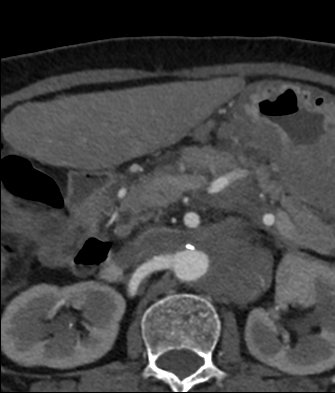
Transverse CT angiography image through the abdomen.
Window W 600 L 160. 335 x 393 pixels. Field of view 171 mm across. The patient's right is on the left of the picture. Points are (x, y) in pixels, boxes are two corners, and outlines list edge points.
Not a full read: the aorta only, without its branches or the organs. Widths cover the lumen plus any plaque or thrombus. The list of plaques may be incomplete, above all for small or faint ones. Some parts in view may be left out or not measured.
FINDINGS
Abdominal aorta (172, 248)-(207, 279): no aneurysm, dissection or stenosis, 18 x 16 mm. Patent lumen: about 270 HU. Wall calcification: (191, 248), along the anterior wall.
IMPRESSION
No aneurysm, dissection or stenosis here. Atherosclerosis, with aortic wall calcification.